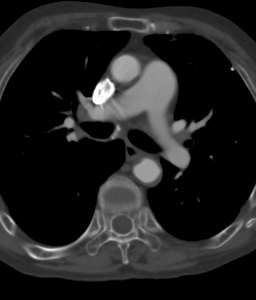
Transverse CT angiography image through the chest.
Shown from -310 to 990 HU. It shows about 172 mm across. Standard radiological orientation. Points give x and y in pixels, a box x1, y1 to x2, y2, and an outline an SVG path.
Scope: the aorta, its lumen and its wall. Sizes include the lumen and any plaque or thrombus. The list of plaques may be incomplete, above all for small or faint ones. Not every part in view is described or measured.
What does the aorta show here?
[{"segment": "ascending aorta", "location": "x1=111 y1=55 x2=140 y2=81", "finding": "no aneurysm, dissection or stenosis", "size": "20 x 18 mm"},
{"segment": "descending aorta", "location": "x1=133 y1=157 x2=161 y2=186", "finding": "single lumen, without aneurysm or stenosis", "size": "21 x 19 mm", "lumen": "outline M143 158L152 160L159 171L158 176L150 182L140 180L133 172V167Z, near 490 HU"}]